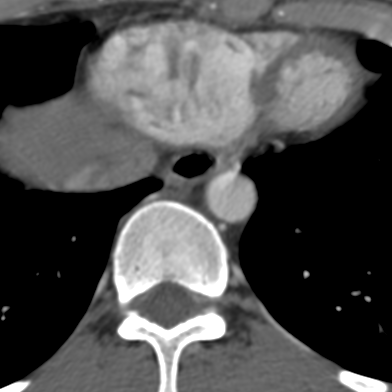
CT angiogram of the aorta, axial slice.
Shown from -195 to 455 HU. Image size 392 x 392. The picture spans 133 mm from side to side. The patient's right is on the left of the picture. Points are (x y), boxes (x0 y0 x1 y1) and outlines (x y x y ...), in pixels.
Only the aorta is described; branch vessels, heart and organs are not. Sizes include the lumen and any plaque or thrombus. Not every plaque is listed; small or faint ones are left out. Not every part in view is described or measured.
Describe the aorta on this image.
Aorta: outline (222 173 231 173 252 188 250 209 241 218 226 220 210 206 210 185)
- finding: unremarkable
- size: about 16 mm across